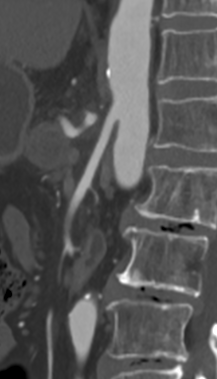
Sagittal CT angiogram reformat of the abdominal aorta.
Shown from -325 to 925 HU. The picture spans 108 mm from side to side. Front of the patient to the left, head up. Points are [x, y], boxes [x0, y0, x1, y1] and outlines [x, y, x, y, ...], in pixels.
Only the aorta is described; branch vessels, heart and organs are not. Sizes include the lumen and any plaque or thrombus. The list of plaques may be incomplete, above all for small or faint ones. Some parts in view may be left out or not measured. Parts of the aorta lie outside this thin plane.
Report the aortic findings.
Aorta from the descending thoracic part to the abdominal part [105, 0, 151, 184]: not aneurysmal, dissected or narrowed, greatest width here about 20 mm. Wall calcification: [108, 72].
Abdominal aorta [69, 294, 95, 356]: not aneurysmal, dissected or narrowed, up to about 12 mm wide on this picture. Wall calcification: [87, 296].